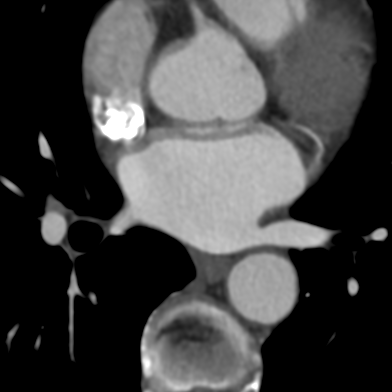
Axial CT angiography image of the chest.
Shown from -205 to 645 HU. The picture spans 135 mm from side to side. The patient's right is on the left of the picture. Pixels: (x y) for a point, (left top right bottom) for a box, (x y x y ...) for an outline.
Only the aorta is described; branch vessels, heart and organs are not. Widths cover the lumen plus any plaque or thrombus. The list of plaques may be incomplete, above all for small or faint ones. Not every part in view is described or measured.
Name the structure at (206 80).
Patent lumen of the proximal ascending aorta.
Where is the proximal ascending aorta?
(150 24 264 124).
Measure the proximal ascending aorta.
About 33 mm wide, cut at a slant.
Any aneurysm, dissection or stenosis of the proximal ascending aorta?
Not aneurysmal, dissected or narrowed.
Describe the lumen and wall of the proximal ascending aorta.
Patent lumen: near 370 HU.
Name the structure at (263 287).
Patent lumen of the descending aorta.
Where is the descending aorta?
(230 254 295 323).
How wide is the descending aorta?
About 24 mm across.
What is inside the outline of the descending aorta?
Patent lumen: near 340 HU.
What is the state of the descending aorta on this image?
Single lumen, without aneurysm or stenosis.